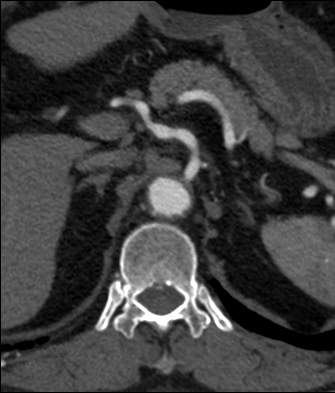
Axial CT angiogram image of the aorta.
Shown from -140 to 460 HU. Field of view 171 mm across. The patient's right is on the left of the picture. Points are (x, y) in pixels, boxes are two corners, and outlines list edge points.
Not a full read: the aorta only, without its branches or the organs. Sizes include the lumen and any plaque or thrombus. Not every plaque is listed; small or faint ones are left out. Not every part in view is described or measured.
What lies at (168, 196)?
Patent lumen of the aorta.
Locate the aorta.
Outline (165, 174) (184, 178) (192, 188) (193, 203) (185, 214) (180, 216) (159, 215) (154, 213) (145, 202) (145, 189) (149, 182) (153, 178).
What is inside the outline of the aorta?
Patent lumen: outline (159, 177) (174, 179) (181, 183) (188, 193) (189, 206) (180, 214) (166, 215) (156, 211) (153, 207) (149, 198) (149, 186), about 290 HU. Non-calcified wall material: (188, 187), on the left anterior side.
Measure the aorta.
Measuring 26 by 22 mm.
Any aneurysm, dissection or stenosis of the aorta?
Not aneurysmal, dissected or narrowed.